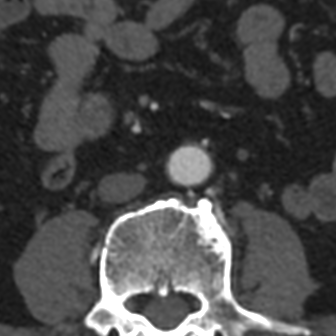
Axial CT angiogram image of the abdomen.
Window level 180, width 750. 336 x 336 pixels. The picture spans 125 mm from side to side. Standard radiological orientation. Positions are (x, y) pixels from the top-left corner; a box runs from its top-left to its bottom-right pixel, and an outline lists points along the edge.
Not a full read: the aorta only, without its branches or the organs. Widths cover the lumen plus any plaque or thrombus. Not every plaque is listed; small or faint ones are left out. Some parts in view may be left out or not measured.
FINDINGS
Abdominal aorta outline (182, 148) (195, 148) (206, 155) (208, 171) (200, 181) (182, 182) (173, 177) (171, 157): not aneurysmal, dissected or narrowed, 15 x 13 mm. Contrast-filled lumen: near 310 HU.
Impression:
No aneurysm, dissection or stenosis here.